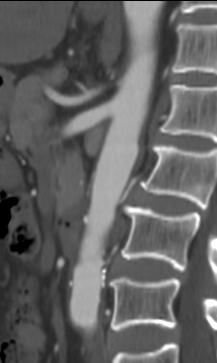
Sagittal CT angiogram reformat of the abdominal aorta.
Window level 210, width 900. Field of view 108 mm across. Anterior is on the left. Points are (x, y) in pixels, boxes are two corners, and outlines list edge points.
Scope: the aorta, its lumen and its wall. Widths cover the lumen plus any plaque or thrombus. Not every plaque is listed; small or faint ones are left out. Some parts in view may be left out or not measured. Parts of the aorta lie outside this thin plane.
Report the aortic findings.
Aorta from the diaphragm to the abdominal part outline (123, 1) (163, 1) (152, 33) (154, 63) (138, 153) (103, 238) (100, 258) (106, 270) (97, 320) (82, 324) (68, 314) (70, 280) (80, 260) (93, 173) (112, 121) (109, 101) (118, 93) (132, 59): no aneurysm, dissection or stenosis, only partly in this plane. Calcified plaque: (103, 271).